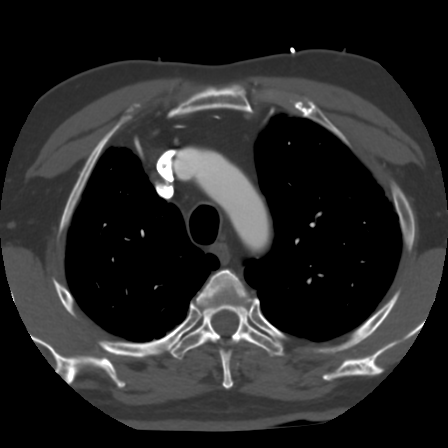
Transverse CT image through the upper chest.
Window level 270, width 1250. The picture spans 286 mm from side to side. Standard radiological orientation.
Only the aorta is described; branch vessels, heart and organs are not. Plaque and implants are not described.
The image passes through the aortic arch.
Conclusion:
This is an arterial-phase CT angiogram. The aortic blood measures about 440 HU. No aneurysm or dissection.